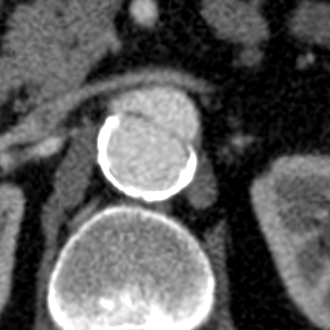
Axial CT angiogram image of the abdomen.
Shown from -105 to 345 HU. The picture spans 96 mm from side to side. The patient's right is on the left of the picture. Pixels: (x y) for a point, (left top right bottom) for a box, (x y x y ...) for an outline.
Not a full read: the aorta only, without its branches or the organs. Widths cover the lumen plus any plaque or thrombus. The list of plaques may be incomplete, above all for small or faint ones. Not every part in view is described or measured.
Findings:
Abdominal aorta outline (153 88 176 90 193 107 193 179 165 200 135 200 102 174 98 130 116 102 138 90): dissected, with a true and a false lumen, measuring 34 by 29 mm. True lumen: outline (153 88 176 90 193 107 196 132 191 140 176 142 174 133 163 131 128 103 120 112 114 112 114 104 126 95), on the left anterior side. False lumen: outline (121 112 128 118 142 118 145 123 151 120 184 148 175 179 165 186 147 186 113 173 116 157 107 153 107 144 116 135), about 230 HU. Calcified plaque: (101 142), on the right side.
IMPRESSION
Dissection of the abdominal aorta. Aortic wall calcification.